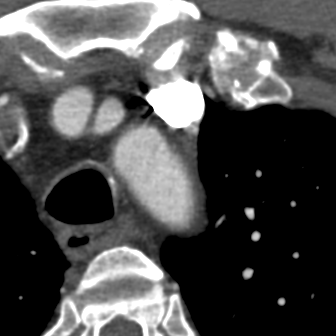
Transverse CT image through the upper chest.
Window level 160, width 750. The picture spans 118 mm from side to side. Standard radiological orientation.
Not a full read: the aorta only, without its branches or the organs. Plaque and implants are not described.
The image passes through the aortic arch.
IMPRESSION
This is an arterial-phase CT angiogram. Attenuation in the aorta is near 340 HU. No aneurysm or dissection.